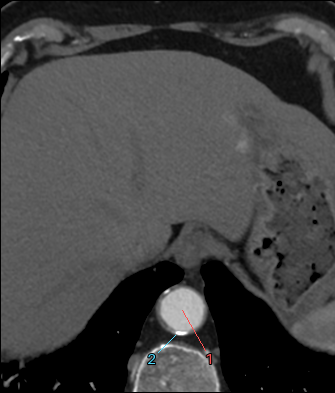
Axial CT angiogram image of the aorta.
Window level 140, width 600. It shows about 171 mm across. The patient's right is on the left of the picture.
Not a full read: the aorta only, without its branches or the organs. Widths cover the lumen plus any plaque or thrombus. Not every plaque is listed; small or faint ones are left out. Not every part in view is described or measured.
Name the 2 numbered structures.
1. Patent lumen of the aorta.
2. Wall calcification in the aorta.
No aneurysm, dissection or stenosis here. Atherosclerosis, with calcified plaque.